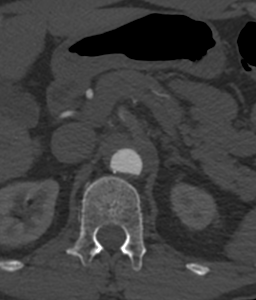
CT angiography of the aorta, axial slice.
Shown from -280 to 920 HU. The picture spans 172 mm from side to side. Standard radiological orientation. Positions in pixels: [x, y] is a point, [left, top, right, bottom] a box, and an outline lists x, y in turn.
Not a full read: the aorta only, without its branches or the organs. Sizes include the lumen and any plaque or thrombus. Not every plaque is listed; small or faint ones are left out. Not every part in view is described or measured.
FINDINGS
Aorta [104, 138, 153, 174]: non-enhancing thickening of the wall, 35 x 24 mm. Lumen: outline [124, 148, 132, 149, 139, 155, 142, 163, 139, 174, 115, 171, 110, 167, 112, 156, 117, 150], on the posterior side, taking 50% of the vessel's area, about 450 HU. Wall thickening: [130, 143], along the anterior wall.
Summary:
Non-enhancing wall thickening of the aorta.